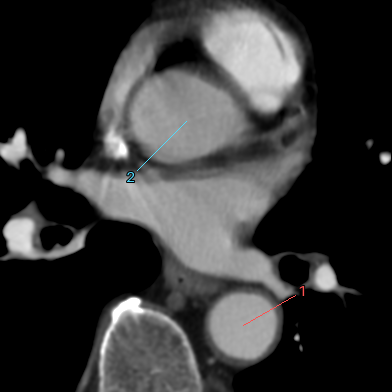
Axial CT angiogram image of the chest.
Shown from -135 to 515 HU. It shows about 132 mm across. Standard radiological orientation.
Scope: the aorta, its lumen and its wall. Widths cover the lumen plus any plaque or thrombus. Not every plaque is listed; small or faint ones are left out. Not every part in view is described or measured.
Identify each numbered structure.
1. Contrast-filled lumen of the descending thoracic aorta.
2. Contrast-filled lumen of the ascending aorta.
No aneurysm, dissection or stenosis here. Atherosclerosis, with non-calcified plaque or thrombus.